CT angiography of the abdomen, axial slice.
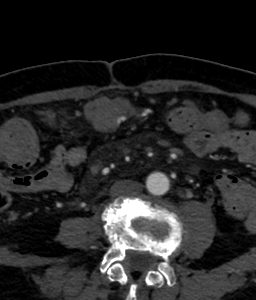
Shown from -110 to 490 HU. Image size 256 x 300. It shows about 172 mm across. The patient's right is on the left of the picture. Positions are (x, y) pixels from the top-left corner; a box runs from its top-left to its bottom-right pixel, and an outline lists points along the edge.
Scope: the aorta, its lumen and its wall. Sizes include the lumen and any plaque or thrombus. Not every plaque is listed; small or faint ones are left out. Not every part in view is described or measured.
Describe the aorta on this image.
[{"segment": "abdominal aorta", "location": "(147, 173)-(168, 194)", "finding": "no aneurysm, dissection or stenosis", "size": "about 14 mm across", "contrast-filled lumen": "about 270 HU"}]